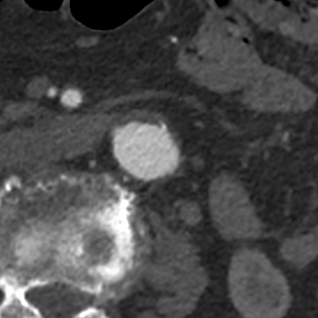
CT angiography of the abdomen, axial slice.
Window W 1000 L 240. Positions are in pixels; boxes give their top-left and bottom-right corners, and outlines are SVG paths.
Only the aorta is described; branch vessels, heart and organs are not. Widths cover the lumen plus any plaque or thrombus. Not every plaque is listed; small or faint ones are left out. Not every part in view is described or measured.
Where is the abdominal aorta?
x1=110 y1=112 x2=180 y2=182.
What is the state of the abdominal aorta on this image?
Single lumen, without aneurysm or stenosis.
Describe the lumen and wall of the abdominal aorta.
Patent lumen: (x=149, y=152), near 450 HU. Non-calcified plaque or thrombus: outline M144 113L157 114L159 120L156 124L127 121L124 127L120 126L129 116Z, on the anterior side.